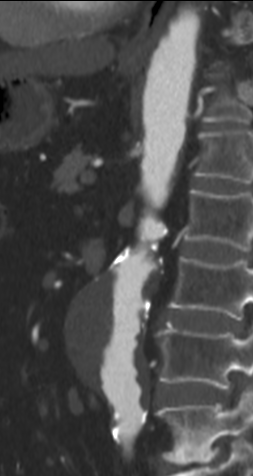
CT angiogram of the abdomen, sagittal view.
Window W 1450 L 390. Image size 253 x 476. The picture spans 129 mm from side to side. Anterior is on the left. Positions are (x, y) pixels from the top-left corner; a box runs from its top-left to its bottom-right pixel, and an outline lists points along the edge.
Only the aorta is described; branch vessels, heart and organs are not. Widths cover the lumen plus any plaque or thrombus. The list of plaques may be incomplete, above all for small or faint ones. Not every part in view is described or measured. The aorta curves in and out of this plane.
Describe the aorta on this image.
Aorta from the descending thoracic part to the abdominal part outline (186, 1) (209, 1) (199, 17) (181, 163) (169, 184) (170, 194) (152, 213) (167, 227) (166, 236) (155, 248) (153, 243) (144, 246) (137, 241) (141, 223) (137, 220) (150, 206) (141, 188) (141, 159) (133, 147) (144, 135) (141, 100) (149, 59): not aneurysmal, dissected or narrowed, greatest width here about 24 mm. Non-calcified wall material: outline (187, 1) (206, 2) (201, 9) (200, 16) (196, 9) (186, 4), near 80 HU. Calcified plaque: (154, 246); (164, 231).
Abdominal aorta outline (137, 242) (144, 247) (153, 244) (161, 259) (161, 275) (149, 298) (152, 304) (139, 349) (149, 376) (145, 385) (150, 400) (145, 424) (136, 434) (115, 434) (106, 402) (85, 385) (77, 367) (70, 365) (61, 333) (69, 324) (66, 321) (80, 291) (101, 279) (121, 252): aneurysmal, greatest width here about 38 mm. Patent lumen: outline (138, 244) (148, 248) (156, 265) (141, 290) (146, 299) (139, 313) (134, 350) (144, 410) (139, 416) (142, 426) (136, 434) (125, 434) (122, 411) (113, 409) (100, 387) (100, 370) (112, 325) (116, 277) (112, 265) (118, 264) (120, 269) (129, 266), near 700 HU. Non-calcified wall material: (88, 329); (142, 373); (150, 285). Calcified plaque: (115, 433); (117, 415); (119, 259); (143, 417); (147, 305); (154, 247).